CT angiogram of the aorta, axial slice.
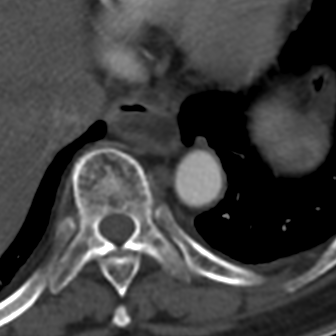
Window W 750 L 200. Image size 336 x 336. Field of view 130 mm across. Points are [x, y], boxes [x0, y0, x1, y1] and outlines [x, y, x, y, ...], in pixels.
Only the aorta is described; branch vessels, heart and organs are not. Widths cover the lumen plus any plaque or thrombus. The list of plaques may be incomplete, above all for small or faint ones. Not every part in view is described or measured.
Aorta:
Aorta outline [193, 151, 209, 153, 219, 167, 221, 187, 218, 195, 204, 204, 189, 204, 179, 195, 175, 186, 179, 165]: not aneurysmal, dissected or narrowed, measuring 21 by 18 mm.
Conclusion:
No aneurysm, dissection or stenosis here.